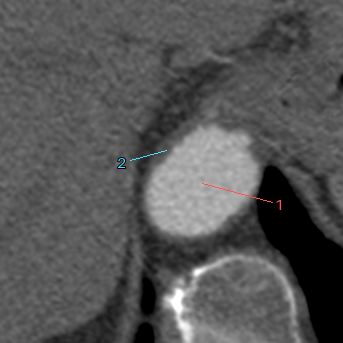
Transverse CT angiography image through the aorta.
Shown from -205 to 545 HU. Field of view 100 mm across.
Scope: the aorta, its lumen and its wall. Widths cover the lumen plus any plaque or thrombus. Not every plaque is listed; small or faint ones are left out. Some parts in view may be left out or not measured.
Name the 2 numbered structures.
1. Contrast-filled lumen of the aorta.
2. Non-calcified wall material in the aorta.
No aneurysm, dissection or stenosis here. Atherosclerosis, with non-calcified plaque or thrombus.